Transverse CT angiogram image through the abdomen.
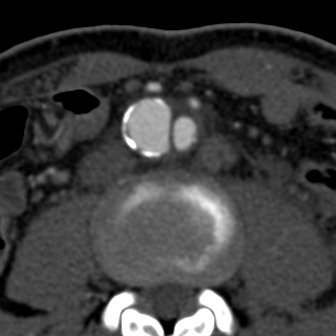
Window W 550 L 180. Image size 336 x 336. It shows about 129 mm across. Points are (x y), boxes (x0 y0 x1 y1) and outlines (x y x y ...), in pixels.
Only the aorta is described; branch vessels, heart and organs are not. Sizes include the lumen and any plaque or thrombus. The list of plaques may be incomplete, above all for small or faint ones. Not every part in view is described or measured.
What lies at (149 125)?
False lumen of the abdominal aorta.
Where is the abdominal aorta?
(122 96 202 161).
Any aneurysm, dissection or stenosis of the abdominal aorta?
Dissected, with a true and a false lumen.
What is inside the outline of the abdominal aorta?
True lumen: outline (182 117 192 120 194 134 185 148 177 148 174 125), on the left side. False lumen: outline (148 101 164 103 169 108 168 148 164 151 160 148 139 148 129 131 132 111), on the right side, about 260 HU. Non-calcified wall material: outline (170 128 173 129 173 142 177 149 185 149 196 140 200 142 190 155 177 161 161 158 162 153 169 148), on the left posterior side; outline (165 99 176 99 188 104 197 113 202 125 201 137 195 133 195 124 190 117 179 117 173 125 170 124 170 108), along the left anterior wall. Wall calcification: (131 143), along the right wall; (148 153), on the right posterior side.
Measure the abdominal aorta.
Measuring 32 by 24 mm.